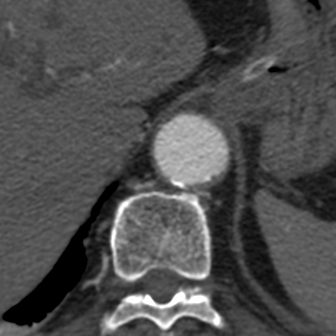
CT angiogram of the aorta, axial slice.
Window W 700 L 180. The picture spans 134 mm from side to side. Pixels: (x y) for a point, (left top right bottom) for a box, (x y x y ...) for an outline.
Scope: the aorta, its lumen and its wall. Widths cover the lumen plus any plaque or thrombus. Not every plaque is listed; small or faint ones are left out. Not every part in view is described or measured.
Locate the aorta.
Outline (178 116 198 116 213 126 225 140 227 165 222 175 207 188 178 188 160 170 155 157 157 135).
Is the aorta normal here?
Mildly dilated; no dissection or stenosis.
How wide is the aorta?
About 30 mm across.
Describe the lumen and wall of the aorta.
Contrast-filled lumen: near 300 HU. Non-calcified wall material: outline (220 171 222 175 207 188 185 188 196 182 199 185 205 182 210 184 211 175), on the left posterior side.